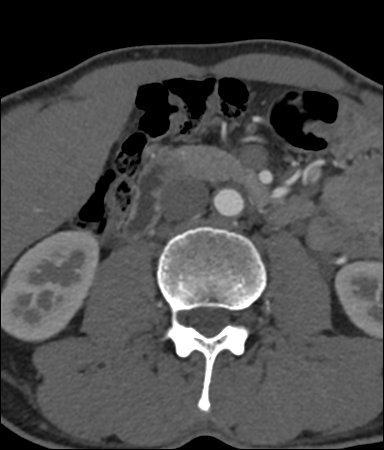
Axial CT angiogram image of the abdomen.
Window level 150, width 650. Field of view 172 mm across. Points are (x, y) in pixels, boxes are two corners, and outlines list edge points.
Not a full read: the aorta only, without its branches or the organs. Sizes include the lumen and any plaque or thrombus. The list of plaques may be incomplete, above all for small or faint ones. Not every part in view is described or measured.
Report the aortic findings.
Abdominal aorta: (215, 191)-(242, 215)
- finding: single lumen, without aneurysm or stenosis
- size: 13 x 11 mm